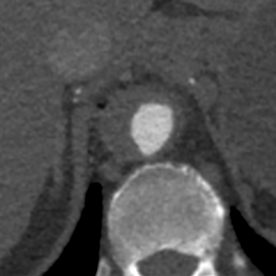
Transverse CT angiography image through the aorta.
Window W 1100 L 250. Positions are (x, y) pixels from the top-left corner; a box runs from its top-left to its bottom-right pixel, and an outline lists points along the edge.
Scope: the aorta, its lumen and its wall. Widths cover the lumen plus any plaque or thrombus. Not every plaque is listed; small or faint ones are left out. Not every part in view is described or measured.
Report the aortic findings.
Aorta (106, 97)-(172, 153): dissected, with a true and a false lumen. True lumen: outline (143, 104) (160, 104) (172, 112) (169, 137) (153, 153) (143, 153) (131, 136) (131, 121), on the left side. False lumen: outline (123, 97) (148, 99) (130, 118) (130, 136) (137, 146) (136, 153) (118, 151) (106, 136) (108, 109), on the right side, about 50 HU.